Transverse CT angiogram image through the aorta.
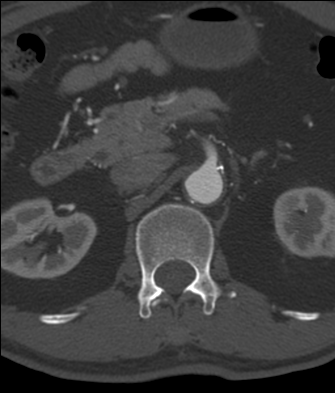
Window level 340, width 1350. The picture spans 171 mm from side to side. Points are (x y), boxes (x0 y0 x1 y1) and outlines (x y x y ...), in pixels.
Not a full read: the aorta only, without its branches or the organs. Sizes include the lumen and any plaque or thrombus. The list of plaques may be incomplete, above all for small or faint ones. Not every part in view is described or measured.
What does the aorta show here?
Aorta: (186 157 223 202)
- finding: not aneurysmal, dissected or narrowed
- size: about 18 mm wide, cut at a slant
- patent lumen: about 500 HU
- wall calcification: (221 167), on the left anterior side